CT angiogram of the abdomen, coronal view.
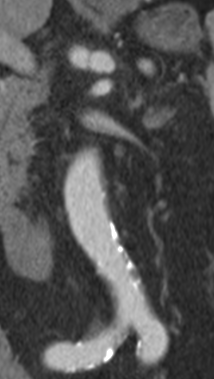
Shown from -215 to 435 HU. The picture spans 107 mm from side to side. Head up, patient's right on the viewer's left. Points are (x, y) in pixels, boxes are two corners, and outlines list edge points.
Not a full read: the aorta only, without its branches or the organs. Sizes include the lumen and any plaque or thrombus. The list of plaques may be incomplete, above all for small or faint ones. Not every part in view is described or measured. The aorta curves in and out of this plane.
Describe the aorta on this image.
Abdominal aorta outline (85, 152) (97, 158) (107, 217) (135, 269) (133, 276) (139, 279) (148, 311) (163, 325) (166, 337) (140, 337) (133, 326) (121, 337) (104, 334) (117, 326) (118, 298) (77, 240) (65, 204) (68, 172): single lumen, without aneurysm or stenosis, greatest width here about 20 mm. Wall calcification: (114, 234).